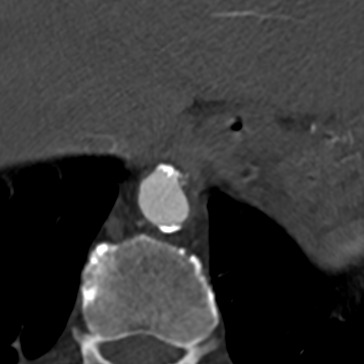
CT angiography of the aorta, axial slice.
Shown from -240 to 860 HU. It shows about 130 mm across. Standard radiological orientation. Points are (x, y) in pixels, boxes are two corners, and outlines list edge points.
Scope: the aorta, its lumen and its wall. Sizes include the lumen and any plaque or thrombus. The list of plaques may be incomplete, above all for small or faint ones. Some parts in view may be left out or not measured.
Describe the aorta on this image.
Aorta: (139, 163)-(198, 233)
- finding: single lumen, without aneurysm or stenosis
- size: 25 x 21 mm
- contrast-filled lumen: (162, 200), near 440 HU
- non-calcified plaque or thrombus: (189, 192), on the left side
- calcified plaque: (166, 229), along the posterior wall; (170, 170), on the anterior side